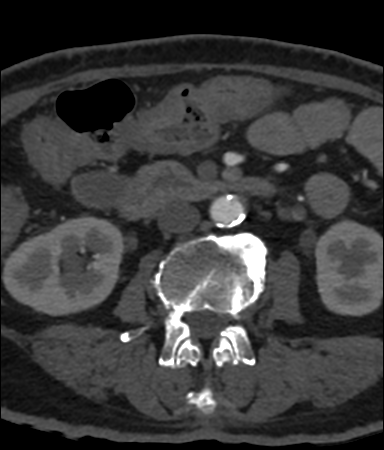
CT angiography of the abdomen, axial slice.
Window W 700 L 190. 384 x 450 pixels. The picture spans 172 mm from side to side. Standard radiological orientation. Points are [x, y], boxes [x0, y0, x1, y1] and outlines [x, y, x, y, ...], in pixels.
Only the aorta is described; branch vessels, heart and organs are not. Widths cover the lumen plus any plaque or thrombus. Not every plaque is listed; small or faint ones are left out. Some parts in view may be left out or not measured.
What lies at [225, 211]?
Lumen of the abdominal aorta.
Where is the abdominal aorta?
Outline [223, 197, 233, 197, 242, 207, 243, 220, 234, 227, 220, 228, 213, 218, 213, 204].
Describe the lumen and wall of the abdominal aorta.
Lumen: outline [219, 198, 225, 198, 227, 201, 234, 199, 242, 207, 242, 212, 227, 223, 214, 219, 212, 207], near 290 HU. Wall calcification: [229, 197], along the anterior wall; [241, 218], along the left posterior wall.
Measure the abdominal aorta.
Measuring 15 by 14 mm.
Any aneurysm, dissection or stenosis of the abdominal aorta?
Not aneurysmal, dissected or narrowed.